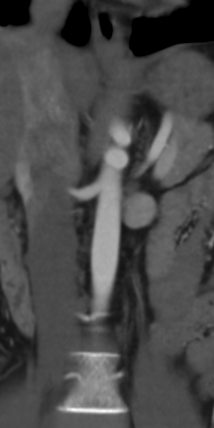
CT angiography of the abdomen, coronal view.
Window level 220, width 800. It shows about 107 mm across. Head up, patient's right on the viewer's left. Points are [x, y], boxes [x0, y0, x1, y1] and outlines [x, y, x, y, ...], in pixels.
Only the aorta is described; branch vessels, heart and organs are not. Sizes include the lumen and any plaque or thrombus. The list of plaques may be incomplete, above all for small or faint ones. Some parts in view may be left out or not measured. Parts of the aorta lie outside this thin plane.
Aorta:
Abdominal aorta outline [112, 125, 122, 125, 129, 133, 129, 142, 121, 146, 127, 156, 127, 161, 118, 171, 119, 237, 115, 271, 103, 302, 98, 302, 92, 273, 92, 248, 100, 195, 94, 193, 91, 187, 98, 181, 106, 166, 104, 157, 107, 149, 119, 146, 111, 135]: normal, only partly in this plane.
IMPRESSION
Normal aorta here.